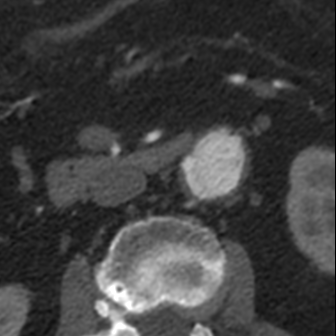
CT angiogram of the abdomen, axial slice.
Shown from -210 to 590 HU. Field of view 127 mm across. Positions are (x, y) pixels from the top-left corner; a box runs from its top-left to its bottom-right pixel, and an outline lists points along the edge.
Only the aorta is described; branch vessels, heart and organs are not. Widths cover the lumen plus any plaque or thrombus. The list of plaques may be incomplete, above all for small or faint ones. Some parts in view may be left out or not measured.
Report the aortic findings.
Abdominal aorta: (178, 125)-(250, 204)
- finding: no aneurysm, dissection or stenosis
- size: short axis about 25 mm (oblique cut)
- lumen: outline (220, 128) (230, 136) (241, 138) (243, 168) (235, 188) (212, 199) (200, 199) (190, 191) (181, 163) (202, 137)
- non-calcified plaque or thrombus: (182, 184), on the right posterior side; (218, 200), on the posterior side; (247, 169), on the left side